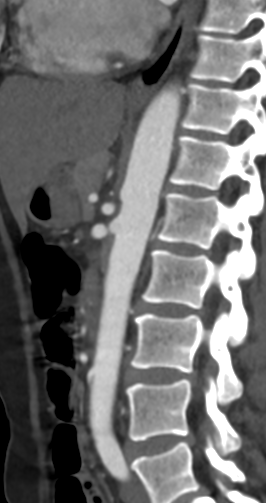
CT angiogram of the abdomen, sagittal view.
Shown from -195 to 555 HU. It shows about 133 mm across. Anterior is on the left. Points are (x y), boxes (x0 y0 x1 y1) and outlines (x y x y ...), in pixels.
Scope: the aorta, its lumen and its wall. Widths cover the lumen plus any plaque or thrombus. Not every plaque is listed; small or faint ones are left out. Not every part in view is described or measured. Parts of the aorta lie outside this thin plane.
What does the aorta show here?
Aorta from the diaphragm to the abdominal part outline (163 90 174 90 178 95 178 112 167 169 130 291 122 336 110 413 110 430 120 450 98 450 91 426 92 367 105 277 114 241 109 224 121 209 120 191 141 120): normal, greatest width here about 19 mm.